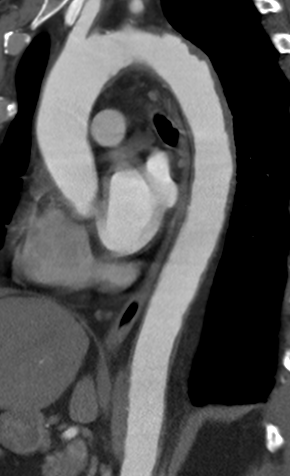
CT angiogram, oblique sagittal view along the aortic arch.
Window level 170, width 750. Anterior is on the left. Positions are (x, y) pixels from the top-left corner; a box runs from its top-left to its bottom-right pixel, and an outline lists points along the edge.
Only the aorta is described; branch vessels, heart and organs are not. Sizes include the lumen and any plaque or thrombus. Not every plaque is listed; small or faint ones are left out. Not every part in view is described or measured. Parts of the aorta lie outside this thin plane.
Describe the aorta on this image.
Aorta from the ascending part to the abdominal part (37, 25)-(235, 475): not aneurysmal, dissected or narrowed. Non-calcified plaque or thrombus: (157, 31); (193, 50); (229, 197).